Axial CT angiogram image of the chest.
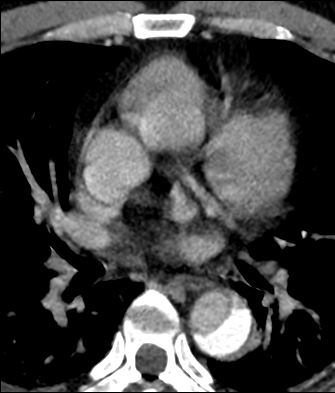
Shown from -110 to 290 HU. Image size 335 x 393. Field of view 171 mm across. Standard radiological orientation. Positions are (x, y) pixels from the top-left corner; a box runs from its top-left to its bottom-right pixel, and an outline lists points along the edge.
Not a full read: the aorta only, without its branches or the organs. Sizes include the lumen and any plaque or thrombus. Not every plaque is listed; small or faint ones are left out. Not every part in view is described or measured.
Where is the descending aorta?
(193, 291)-(256, 358).
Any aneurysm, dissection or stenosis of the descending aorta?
Dissected, with a true and a false lumen.
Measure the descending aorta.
About 34 mm across.
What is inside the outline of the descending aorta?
True lumen: outline (210, 293) (217, 293) (220, 296) (219, 299) (223, 299) (226, 307) (225, 316) (222, 324) (211, 324) (215, 330) (209, 333) (200, 333) (199, 328) (193, 324) (193, 312) (199, 304) (205, 308) (211, 304) (201, 301), on the right anterior side, near 160 HU. False lumen: outline (234, 295) (239, 299) (241, 305) (249, 310) (251, 316) (247, 338) (232, 353) (220, 357) (211, 355) (199, 347) (194, 334) (209, 334) (218, 329) (232, 307) (232, 296), along the left posterior wall, about 290 HU. Non-calcified plaque or thrombus: outline (253, 321) (256, 323) (256, 335) (252, 345) (243, 354) (228, 358) (227, 355) (237, 351) (244, 344), on the left posterior side.